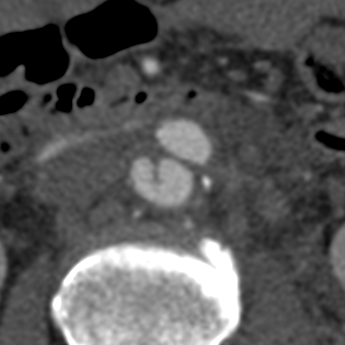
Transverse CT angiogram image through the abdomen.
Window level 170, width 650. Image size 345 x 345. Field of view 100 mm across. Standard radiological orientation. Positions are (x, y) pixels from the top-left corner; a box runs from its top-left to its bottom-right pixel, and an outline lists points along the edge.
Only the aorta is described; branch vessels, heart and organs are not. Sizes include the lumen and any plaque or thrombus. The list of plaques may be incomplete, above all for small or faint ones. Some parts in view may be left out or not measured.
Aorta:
Abdominal aorta (127, 121)-(216, 208): dissection, with two lumens, 27 x 25 mm. True lumen: outline (167, 121) (190, 121) (202, 131) (209, 142) (209, 154) (203, 162) (178, 157) (159, 142) (159, 129), on the left anterior side, about 260 HU. False lumen: (174, 185), on the posterior side, near 260 HU. Non-calcified wall material: outline (148, 129) (175, 157) (162, 159) (156, 167) (141, 157) (129, 170) (129, 150), on the right anterior side; outline (212, 148) (216, 149) (216, 177) (210, 178) (210, 172) (204, 169) (199, 171) (203, 194) (189, 204) (186, 199) (191, 191) (191, 172) (181, 162) (184, 159) (201, 165), along the left wall.
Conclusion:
Dissection of the abdominal aorta.